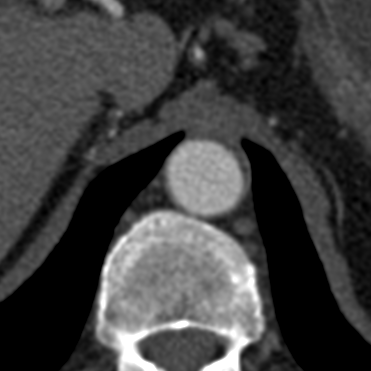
Axial CT angiogram image of the aorta.
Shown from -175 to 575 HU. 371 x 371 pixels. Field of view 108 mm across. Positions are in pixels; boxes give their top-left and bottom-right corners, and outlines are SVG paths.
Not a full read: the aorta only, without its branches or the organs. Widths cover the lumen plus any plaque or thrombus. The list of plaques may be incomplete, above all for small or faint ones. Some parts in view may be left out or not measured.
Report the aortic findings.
Aorta outline M196 138L223 140L245 164V187L228 211L186 215L168 188V159L179 145Z: single lumen, without aneurysm or stenosis, 24 x 23 mm. Contrast-filled lumen: near 300 HU.